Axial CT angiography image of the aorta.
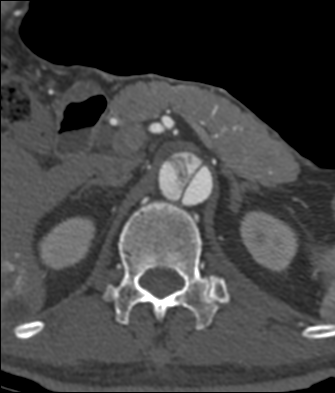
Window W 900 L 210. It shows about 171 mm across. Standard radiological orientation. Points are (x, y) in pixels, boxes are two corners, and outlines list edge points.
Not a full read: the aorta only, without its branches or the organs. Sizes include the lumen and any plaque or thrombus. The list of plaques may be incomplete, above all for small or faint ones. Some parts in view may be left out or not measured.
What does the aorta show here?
[{"segment": "aorta", "location": "(160, 151)-(211, 203)", "finding": "dissection, with two lumens", "size": "29 x 26 mm", "true lumen": "(199, 188), along the left posterior wall", "false lumen": "outline (167, 161) (175, 164) (177, 178) (183, 183) (180, 197) (177, 199) (168, 198) (160, 188) (160, 169) (162, 164), on the right side; outline (182, 153) (189, 154) (189, 162) (192, 155) (201, 161) (190, 176) (187, 174), on the anterior side"}]